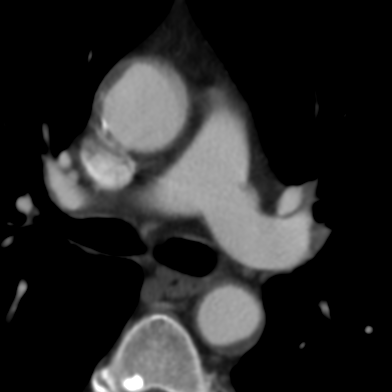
Transverse CT angiogram image through the chest.
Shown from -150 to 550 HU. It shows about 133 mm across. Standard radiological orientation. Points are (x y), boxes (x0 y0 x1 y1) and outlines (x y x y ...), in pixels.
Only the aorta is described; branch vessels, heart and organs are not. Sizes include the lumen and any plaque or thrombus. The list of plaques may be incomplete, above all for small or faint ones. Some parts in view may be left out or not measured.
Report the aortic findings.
Ascending aorta (94 57 189 150): no aneurysm, dissection or stenosis, 34 x 32 mm. Non-calcified wall material: outline (125 59 131 59 132 63 106 91 99 91 103 77), on the right anterior side; (164 64), on the left anterior side.
Descending thoracic aorta (194 282 264 354): not aneurysmal, dissected or narrowed, diameter about 24 mm. Contrast-filled lumen: outline (229 285 240 287 254 297 260 309 260 320 246 338 228 344 213 344 198 325 198 310 211 291), about 290 HU. Non-calcified wall material: outline (259 323 264 324 262 334 248 350 238 354 218 350 219 345 246 339), along the left posterior wall.